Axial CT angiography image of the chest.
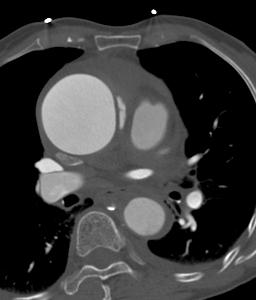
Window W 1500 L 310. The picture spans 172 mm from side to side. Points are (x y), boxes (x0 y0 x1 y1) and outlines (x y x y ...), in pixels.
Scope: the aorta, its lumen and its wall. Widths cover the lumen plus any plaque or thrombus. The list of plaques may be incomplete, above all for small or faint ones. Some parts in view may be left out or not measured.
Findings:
Proximal ascending aorta (40 73 125 155): aneurysm, measuring 57 by 55 mm.
Descending thoracic aorta (123 197 165 235): no aneurysm, dissection or stenosis, diameter about 28 mm.
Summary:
Aneurysm of the proximal ascending aorta.